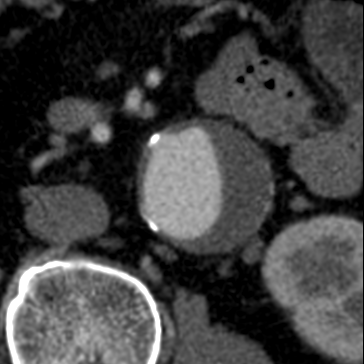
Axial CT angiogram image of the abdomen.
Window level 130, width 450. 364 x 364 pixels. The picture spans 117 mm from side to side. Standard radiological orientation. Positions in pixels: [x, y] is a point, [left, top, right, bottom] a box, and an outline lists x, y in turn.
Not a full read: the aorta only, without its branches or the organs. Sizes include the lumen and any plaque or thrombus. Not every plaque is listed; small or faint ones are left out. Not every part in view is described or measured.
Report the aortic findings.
Abdominal aorta [141, 120, 269, 252]: aneurysm, measuring 44 by 41 mm. Lumen: outline [191, 126, 200, 126, 211, 137, 223, 180, 223, 202, 208, 233, 179, 240, 166, 235, 145, 216, 143, 180, 151, 146, 157, 144, 159, 133, 177, 134], on the right side. Non-calcified plaque or thrombus: [245, 186], on the left side. Calcified plaque: [153, 226], on the right posterior side; [154, 138], along the right anterior wall.